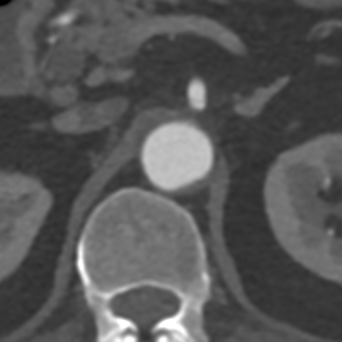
Transverse CT angiogram image through the abdomen.
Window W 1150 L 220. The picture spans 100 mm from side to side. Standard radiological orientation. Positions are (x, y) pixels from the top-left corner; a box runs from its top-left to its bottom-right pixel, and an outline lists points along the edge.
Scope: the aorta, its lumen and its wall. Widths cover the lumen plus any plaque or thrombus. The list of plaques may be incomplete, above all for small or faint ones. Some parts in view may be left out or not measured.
FINDINGS
Abdominal aorta (141, 123)-(212, 193): no aneurysm, dissection or stenosis, about 21 mm across. Non-calcified plaque or thrombus: (194, 187), on the left posterior side, about 70 HU.
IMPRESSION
No aneurysm, dissection or stenosis here. Atherosclerosis, with non-calcified plaque or thrombus.